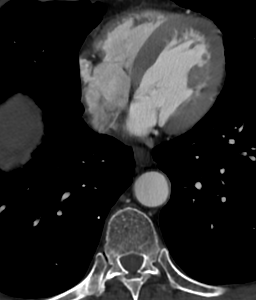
Transverse CT angiogram image through the chest.
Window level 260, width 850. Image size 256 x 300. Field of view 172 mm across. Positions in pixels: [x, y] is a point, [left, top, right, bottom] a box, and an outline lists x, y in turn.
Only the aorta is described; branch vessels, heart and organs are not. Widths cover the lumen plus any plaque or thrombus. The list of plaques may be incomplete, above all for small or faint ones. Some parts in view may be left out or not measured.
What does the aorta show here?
Descending aorta: [136, 172, 167, 205]
- finding: unremarkable
- size: diameter about 22 mm
- patent lumen: about 350 HU